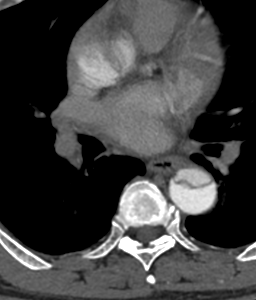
CT angiogram of the chest, axial slice.
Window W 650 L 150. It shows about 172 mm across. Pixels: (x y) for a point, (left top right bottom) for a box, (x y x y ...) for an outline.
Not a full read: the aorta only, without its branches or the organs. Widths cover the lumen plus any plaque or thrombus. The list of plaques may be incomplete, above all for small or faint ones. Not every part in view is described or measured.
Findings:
Ascending aorta (68 25 137 91): dissection, with two lumens, short axis about 43 mm (oblique cut). True lumen: outline (121 38 131 40 134 48 133 65 127 71 125 71 122 60 111 49 112 44), on the left side, near 240 HU. False lumen: outline (92 43 101 46 105 51 103 53 105 58 113 64 115 56 111 54 112 51 121 60 116 71 120 73 123 68 125 72 114 79 114 84 96 88 79 79 75 57 78 51 75 47), on the right posterior side, about 280 HU. Non-calcified wall material: (99 34), nearly circumferential, near 70 HU.
Descending aorta (169 168 215 213): dissection, with two lumens, measuring 32 by 30 mm. True lumen: outline (188 168 197 168 206 173 210 181 214 184 208 188 201 189 195 186 188 187 182 183 181 180 176 182 174 177 177 172 180 169), along the anterior wall. False lumen: outline (172 178 177 184 184 184 191 189 203 190 214 185 215 198 212 205 199 213 187 213 182 211 174 205 174 202 169 196 169 186), along the posterior wall, near 390 HU.
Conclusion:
Dissection of the ascending aorta and descending aorta. Stanford type A dissection, since it involves the ascending aorta.